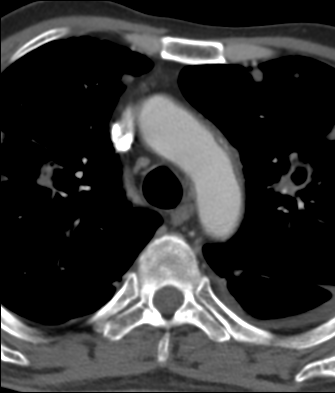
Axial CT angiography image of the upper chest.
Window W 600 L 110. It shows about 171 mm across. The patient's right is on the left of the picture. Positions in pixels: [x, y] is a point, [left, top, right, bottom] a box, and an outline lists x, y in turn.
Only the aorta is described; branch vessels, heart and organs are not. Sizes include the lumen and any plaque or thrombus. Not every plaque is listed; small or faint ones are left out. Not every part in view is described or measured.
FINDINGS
Aortic arch outline [155, 94, 170, 94, 190, 105, 224, 136, 235, 152, 243, 176, 243, 190, 239, 214, 228, 235, 216, 236, 206, 230, 200, 217, 198, 191, 193, 175, 177, 161, 156, 151, 147, 142, 141, 131, 138, 124, 138, 112, 143, 103]: not aneurysmal, dissected or narrowed, cut lengthwise, about 29 mm wide. Non-calcified plaque or thrombus: outline [168, 94, 190, 105, 227, 140, 239, 160, 243, 176, 241, 192, 238, 190, 229, 161, 214, 138, 188, 112, 170, 100, 167, 97].
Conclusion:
No aneurysm, dissection or stenosis here. Atherosclerosis, with non-calcified plaque or thrombus.